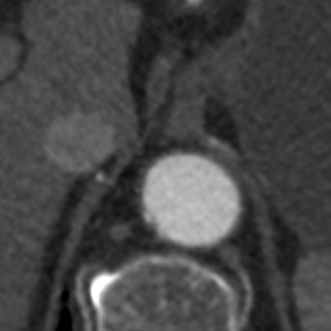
CT angiography of the aorta, axial slice.
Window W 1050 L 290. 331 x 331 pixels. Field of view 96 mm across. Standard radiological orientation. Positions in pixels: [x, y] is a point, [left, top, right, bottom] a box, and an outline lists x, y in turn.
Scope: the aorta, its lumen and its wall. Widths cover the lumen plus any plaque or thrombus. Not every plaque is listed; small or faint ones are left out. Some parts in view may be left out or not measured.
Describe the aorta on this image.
Aorta [141, 154, 239, 245]: single lumen, without aneurysm or stenosis, about 28 mm across.